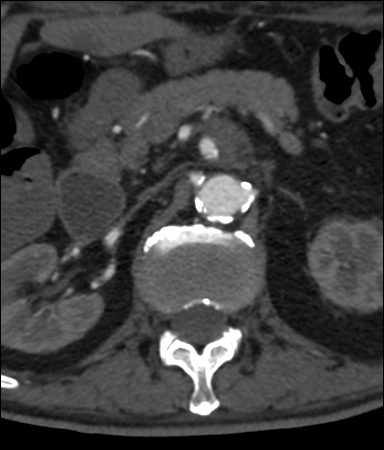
CT angiography of the abdomen, axial slice.
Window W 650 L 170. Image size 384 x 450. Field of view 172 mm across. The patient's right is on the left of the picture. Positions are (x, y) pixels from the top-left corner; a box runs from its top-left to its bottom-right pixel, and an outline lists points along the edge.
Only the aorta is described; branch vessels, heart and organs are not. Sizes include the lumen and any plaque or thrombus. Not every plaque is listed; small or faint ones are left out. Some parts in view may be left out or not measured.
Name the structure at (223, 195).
Patent lumen of the abdominal aorta.
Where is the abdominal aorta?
(195, 176)-(251, 222).
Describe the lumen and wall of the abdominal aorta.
Patent lumen: outline (216, 177) (230, 177) (248, 192) (246, 201) (240, 200) (233, 212) (210, 212) (205, 202) (207, 198) (201, 194) (203, 187), near 320 HU. Calcified plaque: (198, 205), along the right posterior wall; (245, 207), on the left side; (246, 185), along the left anterior wall.
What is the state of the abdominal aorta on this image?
Single lumen, without aneurysm or stenosis.
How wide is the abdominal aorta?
Short axis about 21 mm (oblique cut).